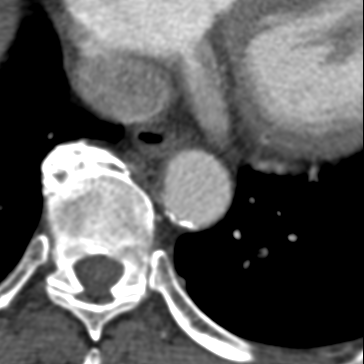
CT angiogram of the aorta, axial slice.
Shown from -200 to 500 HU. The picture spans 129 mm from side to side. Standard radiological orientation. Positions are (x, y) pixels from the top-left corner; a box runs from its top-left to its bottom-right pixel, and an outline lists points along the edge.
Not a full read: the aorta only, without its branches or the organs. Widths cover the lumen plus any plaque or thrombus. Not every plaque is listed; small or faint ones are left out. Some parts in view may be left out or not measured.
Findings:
Aorta (155, 152)-(229, 229): single lumen, without aneurysm or stenosis, diameter about 27 mm. Non-calcified plaque or thrombus: outline (163, 165) (167, 167) (165, 189) (157, 192) (155, 177), on the right side, near 50 HU. Calcified plaque: (185, 223), along the posterior wall.
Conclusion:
No aneurysm, dissection or stenosis here. Calcified and non-calcified wall material.